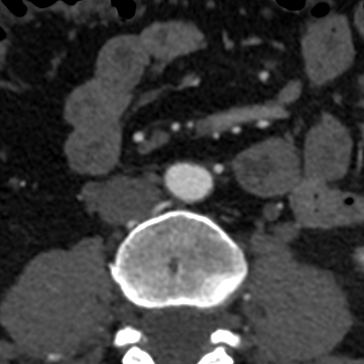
CT angiogram of the abdomen, axial slice.
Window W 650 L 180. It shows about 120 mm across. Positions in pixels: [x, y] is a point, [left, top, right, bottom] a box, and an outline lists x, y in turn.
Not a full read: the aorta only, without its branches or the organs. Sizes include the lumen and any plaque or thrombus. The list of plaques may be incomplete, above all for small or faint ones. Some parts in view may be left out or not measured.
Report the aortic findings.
Abdominal aorta [167, 164, 211, 199]: not aneurysmal, dissected or narrowed, about 12 mm wide, cut at a slant.